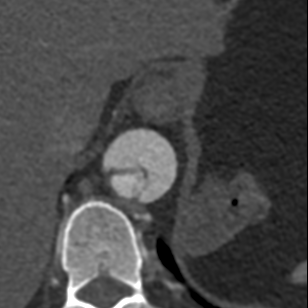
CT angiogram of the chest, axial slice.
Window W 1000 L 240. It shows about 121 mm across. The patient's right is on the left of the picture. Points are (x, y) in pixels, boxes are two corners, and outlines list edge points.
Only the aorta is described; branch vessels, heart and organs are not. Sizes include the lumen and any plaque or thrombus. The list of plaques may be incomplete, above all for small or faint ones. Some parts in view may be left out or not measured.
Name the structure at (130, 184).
True lumen of the descending thoracic aorta.
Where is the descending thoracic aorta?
(105, 130)-(175, 200).
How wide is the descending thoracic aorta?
Measuring 28 by 27 mm.
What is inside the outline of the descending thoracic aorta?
True lumen: outline (137, 171) (141, 172) (145, 180) (141, 193) (131, 197) (120, 195) (116, 191) (118, 184) (112, 183) (112, 177), on the right posterior side. False lumen: (143, 150), near 330 HU.
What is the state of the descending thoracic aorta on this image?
Dissection, with two lumens.